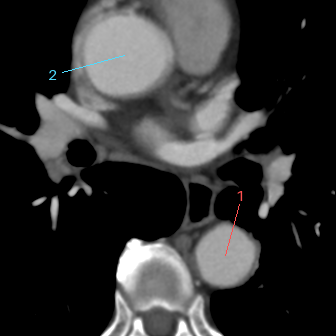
CT angiogram of the chest, axial slice.
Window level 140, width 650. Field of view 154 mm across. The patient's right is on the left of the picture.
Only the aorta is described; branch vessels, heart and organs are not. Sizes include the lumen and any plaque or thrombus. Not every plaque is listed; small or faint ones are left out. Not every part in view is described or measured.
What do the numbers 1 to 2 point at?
1. Patent lumen of the descending thoracic aorta.
2. Patent lumen of the proximal ascending aorta.
Borderline calibre of the proximal ascending aorta.